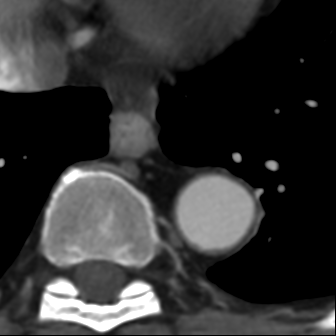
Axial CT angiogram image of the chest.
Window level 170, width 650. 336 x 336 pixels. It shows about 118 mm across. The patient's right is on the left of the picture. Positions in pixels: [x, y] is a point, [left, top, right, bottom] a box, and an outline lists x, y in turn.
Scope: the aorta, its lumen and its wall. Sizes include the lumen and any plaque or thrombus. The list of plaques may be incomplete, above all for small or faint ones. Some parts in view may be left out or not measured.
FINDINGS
Descending aorta [178, 176, 257, 247]: no aneurysm, dissection or stenosis, diameter about 27 mm. Lumen: near 260 HU. Non-calcified plaque or thrombus: [252, 227], on the left posterior side, near 40 HU.
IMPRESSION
No aneurysm, dissection or stenosis here. Atherosclerosis, with non-calcified plaque or thrombus.